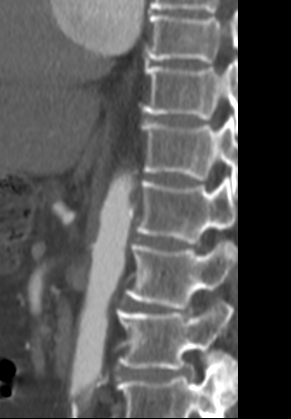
Sagittal CT angiography reformat of the abdominal aorta.
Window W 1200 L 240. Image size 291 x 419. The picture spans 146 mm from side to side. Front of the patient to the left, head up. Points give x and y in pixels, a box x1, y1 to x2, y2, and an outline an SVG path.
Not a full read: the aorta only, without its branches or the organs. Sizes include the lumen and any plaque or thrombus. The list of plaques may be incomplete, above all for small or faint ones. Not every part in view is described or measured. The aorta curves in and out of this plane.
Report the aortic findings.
Abdominal aorta outline M122 174L130 175V193L137 194L128 197L140 199L125 242L127 270L109 304L111 335L104 339L96 405L86 412L89 417H70L67 382L92 262L88 246L97 238L101 202Z: single lumen, without aneurysm or stenosis, cut off-center by this plane. Non-calcified wall material: (x=134, y=202). Calcified plaque: (x=130, y=213).